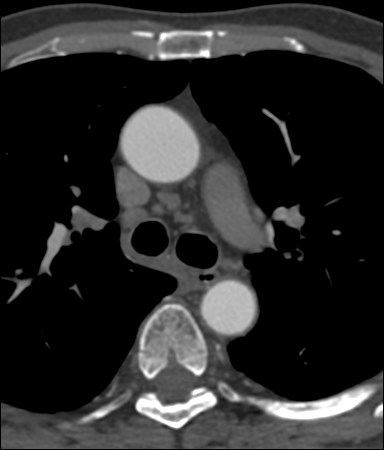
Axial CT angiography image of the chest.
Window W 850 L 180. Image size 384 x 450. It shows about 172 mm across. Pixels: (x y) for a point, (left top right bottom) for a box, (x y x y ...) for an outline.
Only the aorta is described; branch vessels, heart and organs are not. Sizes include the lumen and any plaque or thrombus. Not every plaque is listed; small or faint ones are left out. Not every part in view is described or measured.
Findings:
Ascending aorta (122 107 198 182): no aneurysm, dissection or stenosis, about 34 mm across.
Descending aorta (201 281 254 333): no aneurysm, dissection or stenosis, diameter about 24 mm.
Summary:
No aneurysm, dissection or stenosis here.